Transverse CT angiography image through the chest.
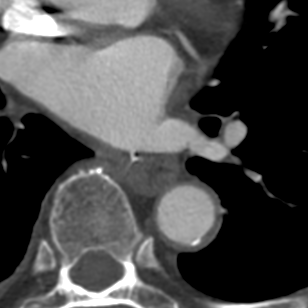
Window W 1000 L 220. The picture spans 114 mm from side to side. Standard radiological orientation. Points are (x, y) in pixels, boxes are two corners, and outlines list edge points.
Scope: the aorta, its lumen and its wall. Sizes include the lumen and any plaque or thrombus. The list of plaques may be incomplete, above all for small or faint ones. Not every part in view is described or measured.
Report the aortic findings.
Descending thoracic aorta outline (177, 186) (197, 187) (216, 202) (216, 228) (200, 244) (181, 244) (169, 239) (159, 229) (158, 206) (161, 197): no aneurysm, dissection or stenosis, about 23 mm across. Patent lumen: near 370 HU. Calcified plaque: (195, 242), on the posterior side.